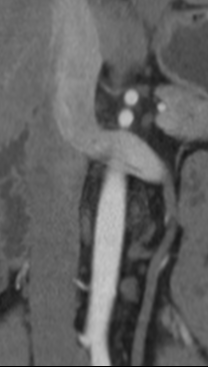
Coronal CT angiogram reformat of the abdominal aorta.
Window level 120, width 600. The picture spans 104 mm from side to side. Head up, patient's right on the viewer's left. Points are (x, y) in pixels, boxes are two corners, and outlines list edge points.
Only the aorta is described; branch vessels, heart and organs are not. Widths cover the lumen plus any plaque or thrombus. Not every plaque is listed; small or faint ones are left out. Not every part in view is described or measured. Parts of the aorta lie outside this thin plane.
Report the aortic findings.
Abdominal aorta outline (113, 168) (119, 168) (121, 172) (124, 190) (123, 221) (114, 293) (104, 323) (104, 351) (93, 351) (89, 344) (85, 344) (83, 338) (89, 328) (93, 295) (98, 210) (107, 177): unremarkable, greatest width here about 13 mm.